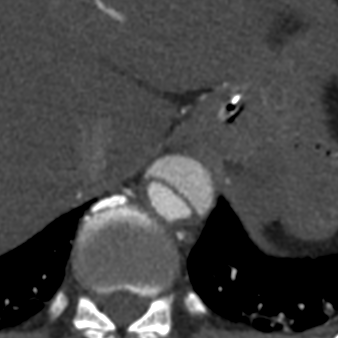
Transverse CT angiogram image through the chest.
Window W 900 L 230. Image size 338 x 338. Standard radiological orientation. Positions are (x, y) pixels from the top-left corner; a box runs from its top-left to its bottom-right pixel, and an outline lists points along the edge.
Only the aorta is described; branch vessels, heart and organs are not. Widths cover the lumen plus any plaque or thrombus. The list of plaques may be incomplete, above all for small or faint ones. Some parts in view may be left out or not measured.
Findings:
Descending thoracic aorta (143, 156)-(211, 224): dissection. True lumen: outline (151, 183) (166, 186) (181, 198) (190, 215) (166, 220) (152, 206) (147, 194), on the right posterior side, near 430 HU. False lumen: outline (167, 156) (192, 159) (206, 171) (211, 180) (211, 203) (203, 213) (198, 213) (189, 199) (171, 183) (147, 173) (159, 159), on the left anterior side, about 330 HU. Non-calcified wall material: (183, 221), on the posterior side.
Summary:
Dissection of the descending thoracic aorta.